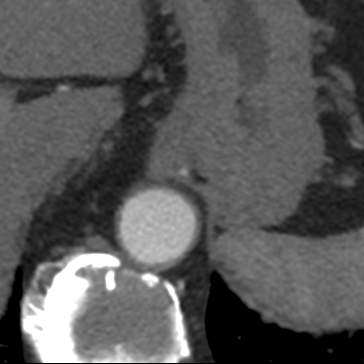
Transverse CT angiogram image through the aorta.
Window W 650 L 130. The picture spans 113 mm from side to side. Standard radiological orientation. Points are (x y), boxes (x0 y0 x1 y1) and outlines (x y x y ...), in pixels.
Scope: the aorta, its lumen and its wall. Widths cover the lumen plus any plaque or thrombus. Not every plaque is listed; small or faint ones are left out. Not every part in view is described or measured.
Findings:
Aorta (122 191 192 262): single lumen, without aneurysm or stenosis, measuring 22 by 22 mm.
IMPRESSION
No aneurysm, dissection or stenosis here.